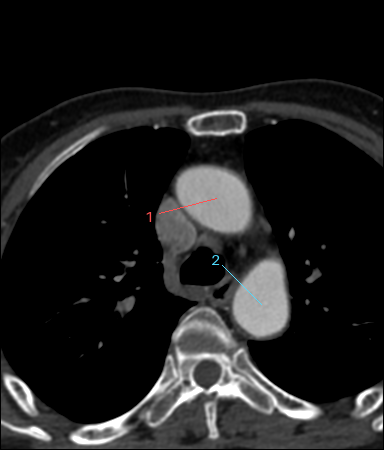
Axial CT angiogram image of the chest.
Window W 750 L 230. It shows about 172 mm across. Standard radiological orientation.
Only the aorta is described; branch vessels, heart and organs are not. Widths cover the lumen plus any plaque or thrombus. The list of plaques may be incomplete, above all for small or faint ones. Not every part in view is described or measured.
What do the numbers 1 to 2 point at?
1. Contrast-filled lumen of the ascending aorta.
2. Contrast-filled lumen of the descending thoracic aorta.
No aneurysm, dissection or stenosis here.